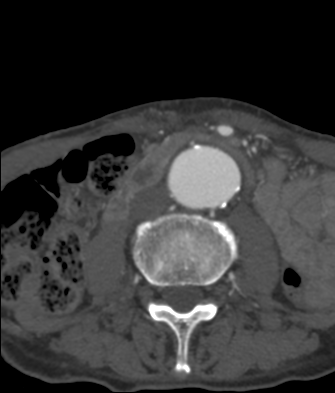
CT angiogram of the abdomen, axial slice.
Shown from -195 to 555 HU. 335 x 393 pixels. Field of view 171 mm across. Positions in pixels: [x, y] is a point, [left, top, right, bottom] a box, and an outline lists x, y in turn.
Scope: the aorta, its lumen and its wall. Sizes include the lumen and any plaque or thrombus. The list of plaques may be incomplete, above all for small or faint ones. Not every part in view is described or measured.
Aorta:
Abdominal aorta [168, 145, 240, 207]: aneurysmal, 38 x 32 mm. Patent lumen: about 340 HU. Calcified plaque: [197, 147], along the anterior wall; [224, 204], along the left posterior wall; [237, 188], along the left wall.
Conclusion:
Aneurysm of the abdominal aorta. Aortic wall calcification.